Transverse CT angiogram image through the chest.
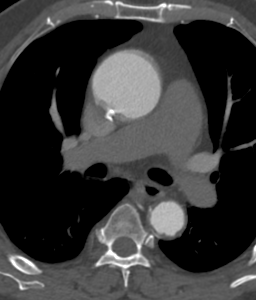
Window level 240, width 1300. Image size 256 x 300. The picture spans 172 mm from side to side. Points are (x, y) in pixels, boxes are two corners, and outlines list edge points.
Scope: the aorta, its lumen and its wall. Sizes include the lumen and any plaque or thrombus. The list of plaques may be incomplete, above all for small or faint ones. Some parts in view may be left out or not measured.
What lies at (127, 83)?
Contrast-filled lumen of the ascending aorta.
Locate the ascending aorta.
(92, 50)-(160, 123).
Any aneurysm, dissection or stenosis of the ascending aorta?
Aneurysmal dilatation.
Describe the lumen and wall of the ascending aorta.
Contrast-filled lumen: about 460 HU. Non-calcified wall material: (99, 108), on the right posterior side. Wall calcification: (109, 117), along the right posterior wall.
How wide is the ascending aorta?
About 48 mm across.
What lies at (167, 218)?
Contrast-filled lumen of the descending thoracic aorta.
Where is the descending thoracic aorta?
(149, 200)-(184, 238).
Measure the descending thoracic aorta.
Measuring 27 by 24 mm.
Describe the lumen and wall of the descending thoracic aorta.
Contrast-filled lumen: near 530 HU. Non-calcified wall material: (162, 236), on the posterior side, about 70 HU.
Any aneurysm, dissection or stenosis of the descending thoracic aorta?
No aneurysm, dissection or stenosis.